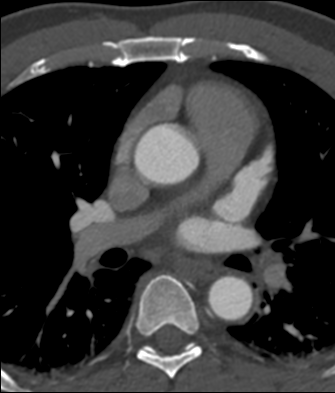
CT angiography of the chest, axial slice.
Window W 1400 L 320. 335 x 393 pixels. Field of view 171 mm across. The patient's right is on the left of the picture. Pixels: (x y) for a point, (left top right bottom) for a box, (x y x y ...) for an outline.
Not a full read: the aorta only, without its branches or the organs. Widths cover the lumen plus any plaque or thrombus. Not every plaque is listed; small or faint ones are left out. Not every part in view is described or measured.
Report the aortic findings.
Ascending aorta: outline (163 123 176 123 189 131 198 141 198 164 195 170 174 184 148 182 134 163 135 147 141 136 151 127)
- finding: not aneurysmal, dissected or narrowed
- size: about 33 mm across
Descending thoracic aorta: outline (222 276 243 279 251 289 251 306 238 319 227 320 216 315 208 303 208 292 211 286)
- finding: unremarkable
- size: about 23 mm across